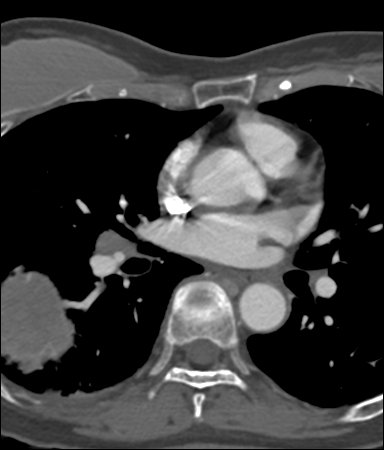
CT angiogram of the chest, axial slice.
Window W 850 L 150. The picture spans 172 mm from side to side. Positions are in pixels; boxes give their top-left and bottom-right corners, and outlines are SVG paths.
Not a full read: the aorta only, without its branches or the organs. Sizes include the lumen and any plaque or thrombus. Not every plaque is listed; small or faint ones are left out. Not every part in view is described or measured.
Findings:
Descending thoracic aorta x1=242 y1=285 x2=284 y2=329: not aneurysmal, dissected or narrowed, measuring 20 by 19 mm.
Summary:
No aneurysm, dissection or stenosis here.